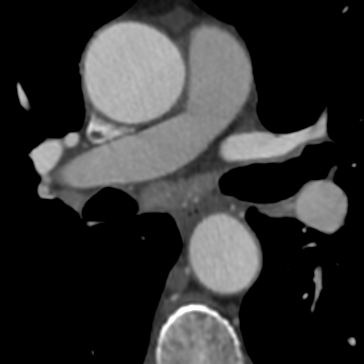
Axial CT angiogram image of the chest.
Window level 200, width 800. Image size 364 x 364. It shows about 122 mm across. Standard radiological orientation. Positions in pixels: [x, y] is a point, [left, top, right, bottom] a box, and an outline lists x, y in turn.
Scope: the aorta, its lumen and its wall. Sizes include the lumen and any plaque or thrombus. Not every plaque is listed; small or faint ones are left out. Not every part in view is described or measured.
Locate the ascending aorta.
Outline [121, 22, 144, 24, 156, 30, 177, 49, 183, 63, 183, 84, 175, 100, 162, 113, 136, 123, 118, 121, 106, 115, 90, 99, 86, 87, 86, 55, 92, 43, 107, 28].
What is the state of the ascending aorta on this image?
Not aneurysmal, dissected or narrowed.
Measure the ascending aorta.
Measuring 34 by 33 mm.
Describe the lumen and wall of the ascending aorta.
Contrast-filled lumen: near 350 HU.
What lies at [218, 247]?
Contrast-filled lumen of the descending aorta.
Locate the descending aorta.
Outline [212, 215, 232, 217, 244, 227, 256, 247, 256, 270, 238, 290, 214, 290, 198, 276, 192, 264, 192, 237, 198, 225].
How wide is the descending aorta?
Measuring 26 by 22 mm.
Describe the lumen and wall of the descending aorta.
Contrast-filled lumen: near 330 HU.
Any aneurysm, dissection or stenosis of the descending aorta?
Normal.